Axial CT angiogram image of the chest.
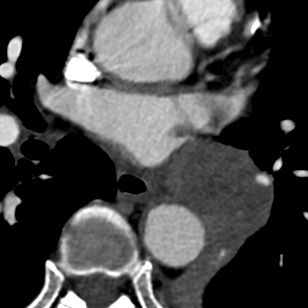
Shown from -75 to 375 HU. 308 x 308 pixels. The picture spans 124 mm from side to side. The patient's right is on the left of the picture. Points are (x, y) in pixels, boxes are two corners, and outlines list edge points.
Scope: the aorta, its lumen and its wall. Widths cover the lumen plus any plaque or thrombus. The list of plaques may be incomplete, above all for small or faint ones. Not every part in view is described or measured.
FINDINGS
Ascending aorta (103, 58): no dissection or stenosis seen.
Descending thoracic aorta (140, 195)-(204, 264): not aneurysmal, dissected or narrowed, measuring 29 by 26 mm. Lumen: outline (160, 205) (182, 207) (204, 229) (202, 247) (192, 259) (183, 264) (170, 264) (156, 257) (145, 241) (148, 214). Non-calcified wall material: (178, 201), on the anterior side, about 50 HU.
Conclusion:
No dissection or stenosis here. Atherosclerosis, with non-calcified plaque or thrombus.